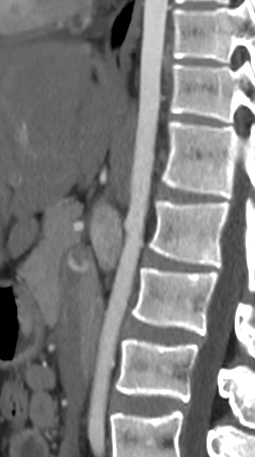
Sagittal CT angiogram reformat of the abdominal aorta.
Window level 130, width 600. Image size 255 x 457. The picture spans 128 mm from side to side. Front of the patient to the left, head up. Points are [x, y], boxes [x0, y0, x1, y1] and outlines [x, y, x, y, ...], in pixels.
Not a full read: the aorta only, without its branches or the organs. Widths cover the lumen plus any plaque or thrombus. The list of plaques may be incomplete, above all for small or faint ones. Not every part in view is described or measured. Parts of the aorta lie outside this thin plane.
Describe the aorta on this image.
Aorta from the descending thoracic part to the abdominal part outline [146, 0, 166, 0, 159, 79, 152, 101, 155, 132, 150, 181, 144, 201, 138, 253, 105, 384, 103, 434, 91, 437, 89, 424, 101, 341, 128, 237]: no aneurysm, dissection or stenosis, greatest width here about 10 mm.